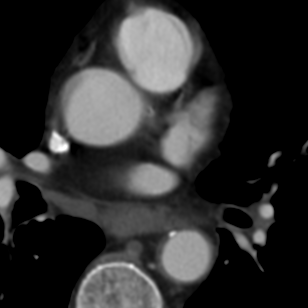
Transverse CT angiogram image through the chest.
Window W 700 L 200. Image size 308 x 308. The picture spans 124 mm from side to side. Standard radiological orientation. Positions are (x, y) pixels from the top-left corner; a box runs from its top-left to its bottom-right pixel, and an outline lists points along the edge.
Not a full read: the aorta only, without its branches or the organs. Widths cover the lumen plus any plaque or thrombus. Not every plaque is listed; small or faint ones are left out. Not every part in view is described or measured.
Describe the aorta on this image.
Ascending aorta (60, 64)-(162, 148): borderline in width, below aneurysm size; no dissection or stenosis, diameter about 37 mm.
Descending thoracic aorta (158, 226)-(212, 285): no aneurysm, dissection or stenosis, about 23 mm across. Lumen: about 290 HU.